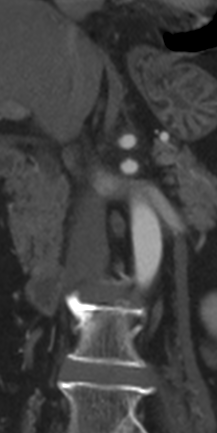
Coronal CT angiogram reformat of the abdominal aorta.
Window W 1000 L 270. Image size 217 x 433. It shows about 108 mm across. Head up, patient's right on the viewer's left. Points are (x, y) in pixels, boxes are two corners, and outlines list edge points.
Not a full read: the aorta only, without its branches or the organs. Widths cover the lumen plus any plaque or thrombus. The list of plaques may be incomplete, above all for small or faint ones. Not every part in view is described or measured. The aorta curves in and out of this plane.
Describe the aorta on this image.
Abdominal aorta (133, 205)-(160, 281): single lumen, without aneurysm or stenosis, up to about 14 mm wide on this picture.